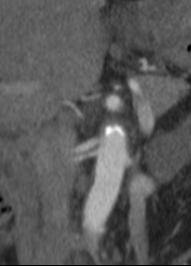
CT angiogram of the abdomen, coronal view.
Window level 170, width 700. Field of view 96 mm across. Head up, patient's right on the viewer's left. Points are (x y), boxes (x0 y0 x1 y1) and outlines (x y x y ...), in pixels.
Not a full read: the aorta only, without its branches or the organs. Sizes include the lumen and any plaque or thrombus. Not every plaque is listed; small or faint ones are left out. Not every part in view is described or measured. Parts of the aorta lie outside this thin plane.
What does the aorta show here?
Abdominal aorta outline (104 126 120 126 124 133 127 159 111 207 99 230 92 232 85 222 85 206 96 182 96 151 101 145 99 141 104 132): not aneurysmal, dissected or narrowed, up to about 15 mm wide on this picture. Calcified plaque: (108 130).